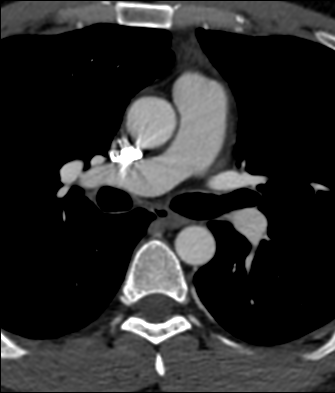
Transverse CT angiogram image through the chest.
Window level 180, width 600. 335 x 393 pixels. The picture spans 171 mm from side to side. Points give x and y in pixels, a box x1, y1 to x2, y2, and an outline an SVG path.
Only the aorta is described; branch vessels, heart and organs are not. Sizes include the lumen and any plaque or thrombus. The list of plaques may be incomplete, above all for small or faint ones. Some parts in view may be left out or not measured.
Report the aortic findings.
[{"segment": "ascending aorta", "location": "x1=128 y1=97 x2=175 y2=147", "finding": "unremarkable", "size": "measuring 26 by 24 mm", "patent lumen": "near 270 HU"},
{"segment": "descending aorta", "location": "x1=176 y1=227 x2=214 y2=264", "finding": "unremarkable", "size": "measuring 20 by 19 mm"}]